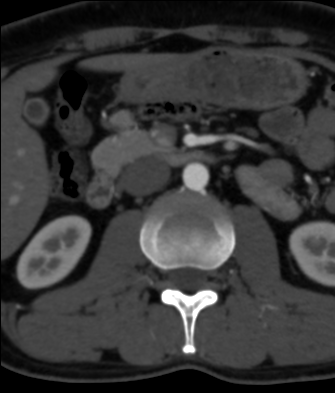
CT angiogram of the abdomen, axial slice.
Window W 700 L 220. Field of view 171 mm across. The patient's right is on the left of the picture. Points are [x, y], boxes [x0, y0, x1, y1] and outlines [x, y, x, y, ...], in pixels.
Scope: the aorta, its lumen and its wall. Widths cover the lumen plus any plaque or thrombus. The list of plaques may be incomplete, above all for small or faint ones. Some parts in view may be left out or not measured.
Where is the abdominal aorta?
Outline [189, 164, 201, 164, 206, 169, 207, 180, 202, 188, 190, 189, 185, 185, 183, 171].
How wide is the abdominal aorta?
14 x 13 mm.
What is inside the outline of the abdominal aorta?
Patent lumen: near 350 HU.
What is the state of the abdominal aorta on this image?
Normal.